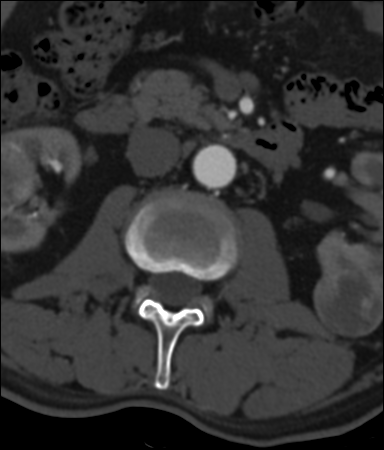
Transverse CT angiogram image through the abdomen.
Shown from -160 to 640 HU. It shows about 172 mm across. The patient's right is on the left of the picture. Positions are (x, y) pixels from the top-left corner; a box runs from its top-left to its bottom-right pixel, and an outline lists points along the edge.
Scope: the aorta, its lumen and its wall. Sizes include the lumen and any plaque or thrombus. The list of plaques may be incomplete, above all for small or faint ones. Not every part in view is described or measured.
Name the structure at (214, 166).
Contrast-filled lumen of the abdominal aorta.
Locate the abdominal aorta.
(194, 146)-(234, 188).
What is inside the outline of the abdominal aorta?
Contrast-filled lumen: near 370 HU.
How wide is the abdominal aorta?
About 19 mm across.
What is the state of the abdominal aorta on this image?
No aneurysm, dissection or stenosis.